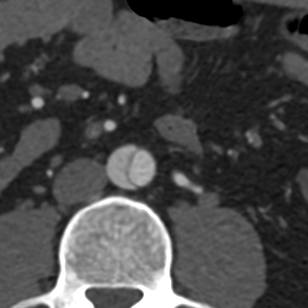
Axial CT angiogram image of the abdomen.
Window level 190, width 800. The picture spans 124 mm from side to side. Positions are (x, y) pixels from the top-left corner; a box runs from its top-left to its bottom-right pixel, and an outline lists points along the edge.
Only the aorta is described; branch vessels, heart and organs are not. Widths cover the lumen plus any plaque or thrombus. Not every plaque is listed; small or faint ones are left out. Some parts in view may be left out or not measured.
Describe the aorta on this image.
Abdominal aorta (108, 146)-(154, 187): dissection, 19 x 17 mm. True lumen: (141, 169), on the left side. False lumen: (117, 165), on the right side, about 270 HU.